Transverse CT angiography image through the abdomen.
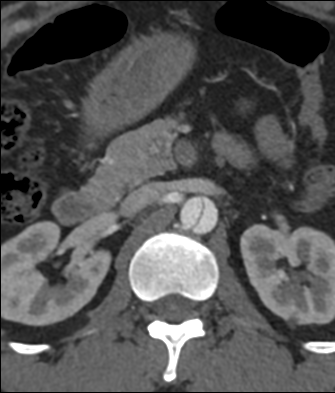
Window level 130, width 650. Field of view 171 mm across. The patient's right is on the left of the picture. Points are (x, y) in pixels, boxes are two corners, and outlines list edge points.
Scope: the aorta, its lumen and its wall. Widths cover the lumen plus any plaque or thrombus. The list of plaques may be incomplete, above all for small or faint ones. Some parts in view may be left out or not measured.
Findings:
Abdominal aorta outline (199, 198) (208, 199) (216, 209) (216, 221) (205, 232) (195, 232) (187, 228) (181, 219) (182, 208) (185, 204): dissection, with two lumens, measuring 19 by 18 mm. True lumen: (189, 214), on the right side, about 290 HU. False lumen: outline (204, 198) (213, 204) (216, 221) (209, 230) (195, 232) (193, 229) (200, 223) (200, 218) (203, 216), along the left wall, near 290 HU.
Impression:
Dissection of the abdominal aorta.